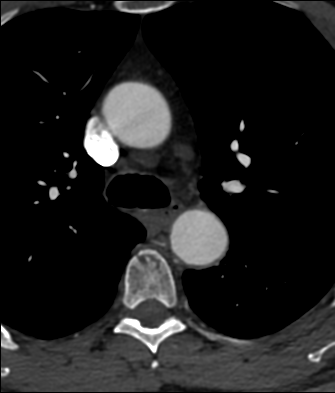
Axial CT angiogram image of the chest.
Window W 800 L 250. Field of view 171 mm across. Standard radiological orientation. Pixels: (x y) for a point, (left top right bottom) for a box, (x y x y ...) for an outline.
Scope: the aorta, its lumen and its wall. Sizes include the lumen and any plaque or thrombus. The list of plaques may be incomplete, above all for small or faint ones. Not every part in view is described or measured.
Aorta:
Ascending aorta (103 83 169 147): not aneurysmal, dissected or narrowed, about 34 mm across.
Descending aorta (170 210 226 264): no aneurysm, dissection or stenosis, diameter about 29 mm.
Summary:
No aneurysm, dissection or stenosis here.